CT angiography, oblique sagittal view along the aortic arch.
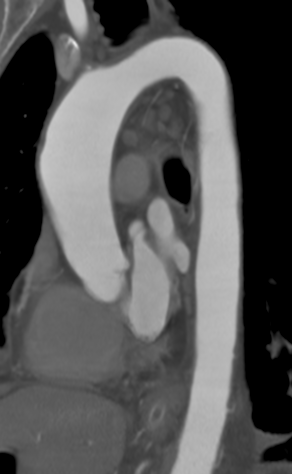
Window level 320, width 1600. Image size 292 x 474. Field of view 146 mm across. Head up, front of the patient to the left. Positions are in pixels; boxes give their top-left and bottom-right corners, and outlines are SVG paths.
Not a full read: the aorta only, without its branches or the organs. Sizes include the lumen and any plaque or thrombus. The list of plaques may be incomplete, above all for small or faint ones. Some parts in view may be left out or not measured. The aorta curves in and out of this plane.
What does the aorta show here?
Aorta from the ascending part to the diaphragm outline M163 36L195 39L219 61L235 148L236 338L211 473H170L196 360L202 189L199 110L190 90L181 78H161L142 89L123 116L109 174L121 253L69 263L39 177L48 124L88 70L83 66L118 64Z: slightly wide in the ascending part (borderline), with no dissection or stenosis, greatest width here about 36 mm.